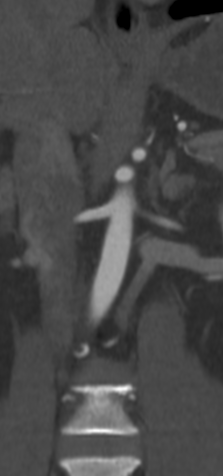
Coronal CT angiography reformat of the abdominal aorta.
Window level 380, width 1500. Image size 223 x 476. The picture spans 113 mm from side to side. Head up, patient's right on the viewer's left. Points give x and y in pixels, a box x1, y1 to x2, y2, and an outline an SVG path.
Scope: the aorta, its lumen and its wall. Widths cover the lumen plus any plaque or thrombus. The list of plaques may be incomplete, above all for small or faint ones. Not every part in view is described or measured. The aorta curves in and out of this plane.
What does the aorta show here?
Abdominal aorta outline M123 187L130 190L134 202L130 220L132 232L129 253L121 283L113 300L104 315L92 317L90 304L93 281L100 264L105 234L110 221L109 216L101 213V207L106 205Z: unremarkable, up to about 14 mm wide on this picture.